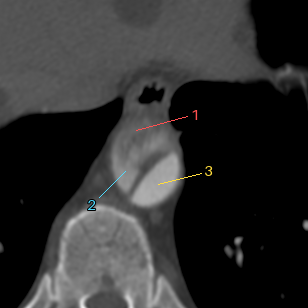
Axial CT angiogram image of the chest.
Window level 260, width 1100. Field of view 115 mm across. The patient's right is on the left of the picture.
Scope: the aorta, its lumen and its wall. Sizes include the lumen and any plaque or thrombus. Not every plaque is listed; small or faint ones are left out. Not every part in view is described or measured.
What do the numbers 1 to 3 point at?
1. Non-calcified plaque or thrombus in the descending aorta.
2. False lumen of the descending aorta.
3. True lumen of the descending aorta.
Dissection of the descending aorta.